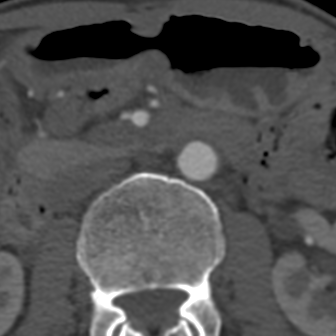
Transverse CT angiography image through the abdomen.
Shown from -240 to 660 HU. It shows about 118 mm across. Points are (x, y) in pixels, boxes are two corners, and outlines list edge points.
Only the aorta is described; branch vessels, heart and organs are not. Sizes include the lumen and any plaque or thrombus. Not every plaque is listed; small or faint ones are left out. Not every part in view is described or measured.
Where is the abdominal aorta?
(180, 143)-(215, 178).
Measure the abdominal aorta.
Measuring 13 by 13 mm.
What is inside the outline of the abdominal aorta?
Patent lumen: about 300 HU.
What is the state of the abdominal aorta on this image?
No aneurysm, dissection or stenosis.